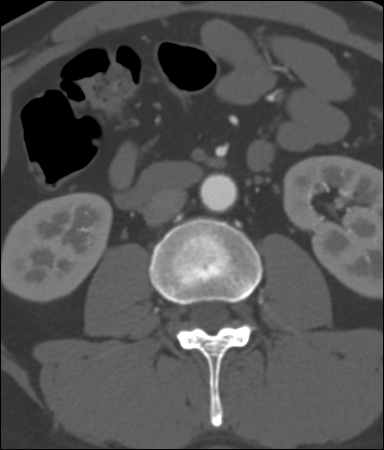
Transverse CT angiogram image through the abdomen.
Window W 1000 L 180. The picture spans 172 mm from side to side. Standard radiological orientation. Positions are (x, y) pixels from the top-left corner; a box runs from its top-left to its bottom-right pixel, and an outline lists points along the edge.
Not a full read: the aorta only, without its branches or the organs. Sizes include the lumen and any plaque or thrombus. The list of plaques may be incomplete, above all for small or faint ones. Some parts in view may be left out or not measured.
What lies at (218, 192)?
Patent lumen of the abdominal aorta.
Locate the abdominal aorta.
(201, 176)-(234, 210).
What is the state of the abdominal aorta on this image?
Single lumen, without aneurysm or stenosis.
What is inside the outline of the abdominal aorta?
Patent lumen: about 390 HU.
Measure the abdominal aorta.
About 16 mm across.